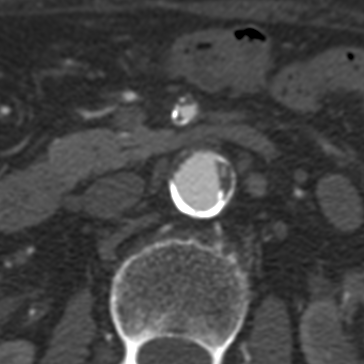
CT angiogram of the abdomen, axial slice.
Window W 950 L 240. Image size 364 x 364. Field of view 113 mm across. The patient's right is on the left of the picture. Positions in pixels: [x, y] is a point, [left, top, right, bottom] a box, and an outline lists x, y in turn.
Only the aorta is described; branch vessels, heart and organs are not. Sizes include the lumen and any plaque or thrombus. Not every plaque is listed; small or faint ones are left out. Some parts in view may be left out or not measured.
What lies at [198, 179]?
Contrast-filled lumen of the abdominal aorta.
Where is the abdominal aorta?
Outline [189, 143, 215, 147, 233, 167, 233, 195, 211, 217, 191, 217, 179, 211, 169, 195, 174, 158].
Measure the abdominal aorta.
Diameter about 22 mm.
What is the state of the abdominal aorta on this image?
Thickened wall, lumen only mildly narrowed.
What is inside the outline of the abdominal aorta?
Contrast-filled lumen: outline [200, 149, 214, 157, 222, 184, 216, 190, 216, 201, 207, 208, 187, 202, 174, 180, 178, 167], 50% of the cross-section. Non-calcified wall material: [178, 160], on the right anterior side; [190, 148], on the anterior side; [225, 179], on the left side. Wall calcification: [185, 208], along the posterior wall.